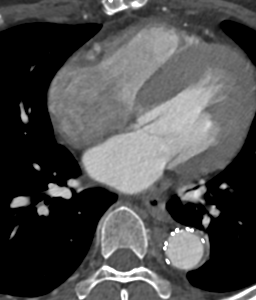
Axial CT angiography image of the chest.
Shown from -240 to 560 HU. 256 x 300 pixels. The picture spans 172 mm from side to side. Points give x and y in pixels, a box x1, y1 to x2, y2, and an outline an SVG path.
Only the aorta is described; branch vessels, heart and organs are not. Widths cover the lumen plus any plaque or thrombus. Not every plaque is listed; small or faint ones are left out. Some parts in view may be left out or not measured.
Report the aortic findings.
Descending aorta outline M181 229H197L204 234L208 241V253L206 257L202 262L190 268L174 265L168 257V239Z: no aneurysm, dissection or stenosis, measuring 29 by 27 mm. Contrast-filled lumen: (x=183, y=245). Non-calcified plaque or thrombus: (x=202, y=259), along the left wall. Bright stent struts ring the lumen.